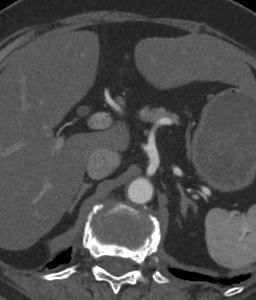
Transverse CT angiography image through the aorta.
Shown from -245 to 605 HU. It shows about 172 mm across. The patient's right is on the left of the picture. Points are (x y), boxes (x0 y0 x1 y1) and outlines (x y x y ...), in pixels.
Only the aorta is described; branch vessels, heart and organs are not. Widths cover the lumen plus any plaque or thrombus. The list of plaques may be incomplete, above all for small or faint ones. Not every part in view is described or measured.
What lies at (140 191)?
Lumen of the aorta.
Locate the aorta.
Outline (136 177 147 177 152 186 151 197 144 203 132 202 125 195 126 183 130 179).
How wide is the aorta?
19 x 18 mm.
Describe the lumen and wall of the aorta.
Lumen: about 330 HU.
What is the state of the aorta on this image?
No aneurysm, dissection or stenosis.